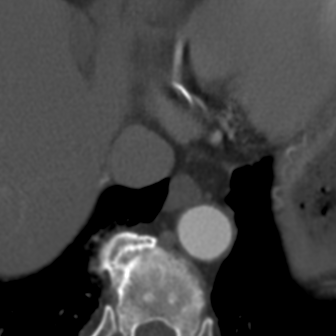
Transverse CT angiogram image through the aorta.
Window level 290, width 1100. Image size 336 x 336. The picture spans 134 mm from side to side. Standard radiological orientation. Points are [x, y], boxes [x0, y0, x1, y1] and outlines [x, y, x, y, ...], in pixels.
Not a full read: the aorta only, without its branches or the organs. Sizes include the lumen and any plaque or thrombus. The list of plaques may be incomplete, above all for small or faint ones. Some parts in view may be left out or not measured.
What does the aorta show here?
Aorta: [177, 205, 232, 259]
- finding: no aneurysm, dissection or stenosis
- size: 22 x 21 mm